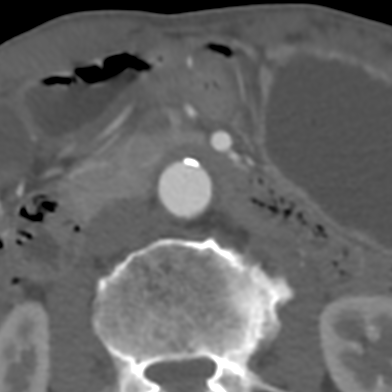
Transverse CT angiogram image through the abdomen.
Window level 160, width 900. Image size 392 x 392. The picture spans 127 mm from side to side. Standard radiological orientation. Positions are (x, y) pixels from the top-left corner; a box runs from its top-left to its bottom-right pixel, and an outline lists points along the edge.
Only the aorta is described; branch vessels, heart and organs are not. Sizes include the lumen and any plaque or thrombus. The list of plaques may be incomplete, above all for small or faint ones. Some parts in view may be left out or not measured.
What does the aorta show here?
Abdominal aorta outline (185, 159) (194, 159) (207, 176) (209, 198) (200, 209) (178, 214) (164, 203) (160, 180) (167, 169): not aneurysmal, dissected or narrowed, diameter about 17 mm. Contrast-filled lumen: about 360 HU. Calcified plaque: (192, 162), along the anterior wall.